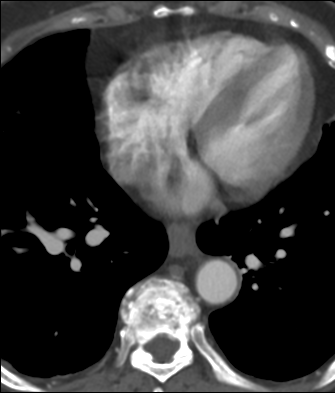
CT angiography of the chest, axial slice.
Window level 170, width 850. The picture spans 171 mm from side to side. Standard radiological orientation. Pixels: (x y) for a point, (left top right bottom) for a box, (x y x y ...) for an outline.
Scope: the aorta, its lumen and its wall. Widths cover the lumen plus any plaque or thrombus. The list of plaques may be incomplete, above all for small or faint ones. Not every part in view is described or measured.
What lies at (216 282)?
Lumen of the descending thoracic aorta.
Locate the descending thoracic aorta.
(198 261 236 302).
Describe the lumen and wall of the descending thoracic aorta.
Lumen: about 320 HU.
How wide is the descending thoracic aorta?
Measuring 22 by 20 mm.
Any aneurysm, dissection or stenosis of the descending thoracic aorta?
Not aneurysmal, dissected or narrowed.